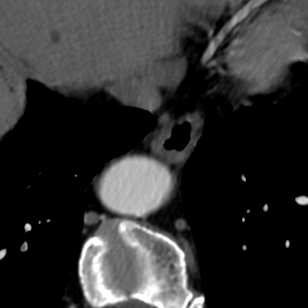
Axial CT angiography image of the aorta.
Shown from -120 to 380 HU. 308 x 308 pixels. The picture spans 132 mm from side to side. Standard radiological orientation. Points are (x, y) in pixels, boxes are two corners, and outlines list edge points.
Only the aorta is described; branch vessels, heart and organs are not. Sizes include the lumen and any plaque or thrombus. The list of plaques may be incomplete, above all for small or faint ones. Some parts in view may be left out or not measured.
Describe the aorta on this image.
Aorta: (100, 156)-(171, 216)
- finding: single lumen, without aneurysm or stenosis
- size: about 25 mm wide, cut at a slant